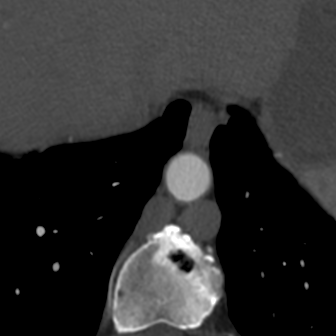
Axial CT angiogram image of the chest.
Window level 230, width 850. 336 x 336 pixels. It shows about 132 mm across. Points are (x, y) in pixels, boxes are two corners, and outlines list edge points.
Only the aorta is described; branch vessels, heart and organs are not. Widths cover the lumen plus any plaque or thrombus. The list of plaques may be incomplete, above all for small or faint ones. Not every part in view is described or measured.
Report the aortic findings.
Descending aorta (167, 156)-(207, 199): unremarkable, about 17 mm across.